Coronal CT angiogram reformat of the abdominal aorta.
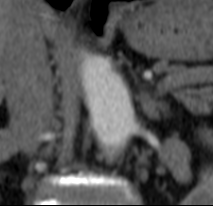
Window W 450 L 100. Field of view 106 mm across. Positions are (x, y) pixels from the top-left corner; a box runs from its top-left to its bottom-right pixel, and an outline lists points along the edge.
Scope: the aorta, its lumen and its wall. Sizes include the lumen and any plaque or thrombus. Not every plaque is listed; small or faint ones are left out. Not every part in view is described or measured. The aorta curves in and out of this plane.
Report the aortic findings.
Aorta from the diaphragm to the abdominal part: (83, 58)-(137, 145)
- finding: no aneurysm, dissection or stenosis
- size: up to about 20 mm wide on this picture